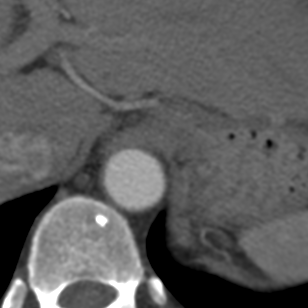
Transverse CT angiography image through the aorta.
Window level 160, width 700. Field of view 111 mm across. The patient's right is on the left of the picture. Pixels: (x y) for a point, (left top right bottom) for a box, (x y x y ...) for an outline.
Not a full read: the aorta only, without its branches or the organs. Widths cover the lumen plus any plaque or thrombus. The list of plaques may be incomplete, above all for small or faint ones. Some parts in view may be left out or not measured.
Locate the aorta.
(105 149 164 209).
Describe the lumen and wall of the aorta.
Lumen: about 260 HU.
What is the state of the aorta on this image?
Single lumen, without aneurysm or stenosis.
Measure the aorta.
Measuring 22 by 21 mm.